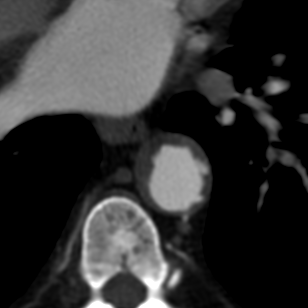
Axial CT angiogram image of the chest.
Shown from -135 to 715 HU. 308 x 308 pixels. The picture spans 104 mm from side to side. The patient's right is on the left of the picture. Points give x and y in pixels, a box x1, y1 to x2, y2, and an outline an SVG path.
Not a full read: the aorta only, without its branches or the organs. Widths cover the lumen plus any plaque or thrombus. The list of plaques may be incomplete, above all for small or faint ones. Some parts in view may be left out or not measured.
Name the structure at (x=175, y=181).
Contrast-filled lumen of the descending aorta.
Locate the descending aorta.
Outline M165 149H187L209 173L205 197L187 211L163 207L149 189V173L155 159Z.
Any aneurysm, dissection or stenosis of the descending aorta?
Not aneurysmal, dissected or narrowed.
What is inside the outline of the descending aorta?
Contrast-filled lumen: (x=175, y=181). Non-calcified wall material: outline M201 172L209 173V189L204 197L198 194Z, on the left side.
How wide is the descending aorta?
Measuring 22 by 20 mm.